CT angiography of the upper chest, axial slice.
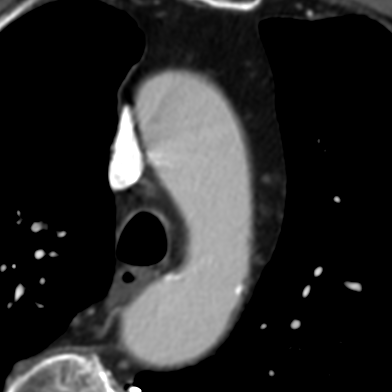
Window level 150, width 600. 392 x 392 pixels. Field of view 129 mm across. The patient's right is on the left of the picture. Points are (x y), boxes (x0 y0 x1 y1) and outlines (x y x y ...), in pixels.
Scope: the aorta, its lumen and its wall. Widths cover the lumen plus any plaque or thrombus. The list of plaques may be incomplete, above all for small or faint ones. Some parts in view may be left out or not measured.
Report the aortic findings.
Aortic arch: outline (162 72 197 74 224 97 238 121 250 174 246 288 224 333 197 358 172 366 142 362 121 341 121 310 146 285 177 271 186 260 184 213 156 175 143 121 135 109 141 85)
- finding: single lumen, without aneurysm or stenosis
- size: cut lengthwise, about 31 mm wide
- wall calcification: (238 289)